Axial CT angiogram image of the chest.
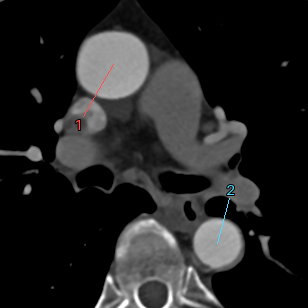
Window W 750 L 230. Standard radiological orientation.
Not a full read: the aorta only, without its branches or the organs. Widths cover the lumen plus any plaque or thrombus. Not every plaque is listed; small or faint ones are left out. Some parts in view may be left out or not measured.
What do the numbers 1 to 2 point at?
1. Patent lumen of the ascending aorta.
2. Patent lumen of the descending thoracic aorta.
No aneurysm, dissection or stenosis here.